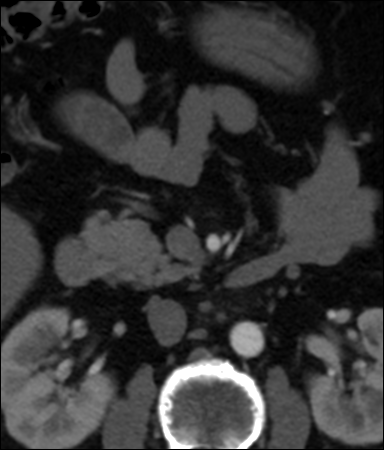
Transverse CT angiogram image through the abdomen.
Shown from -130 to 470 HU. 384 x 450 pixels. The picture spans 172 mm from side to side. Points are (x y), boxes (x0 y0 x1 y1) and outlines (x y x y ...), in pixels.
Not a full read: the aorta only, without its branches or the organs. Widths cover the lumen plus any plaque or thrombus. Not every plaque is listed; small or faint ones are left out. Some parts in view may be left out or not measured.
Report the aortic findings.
Abdominal aorta outline (242 324 253 326 261 337 260 347 254 353 244 354 238 351 233 343 233 334): unremarkable, measuring 14 by 13 mm.